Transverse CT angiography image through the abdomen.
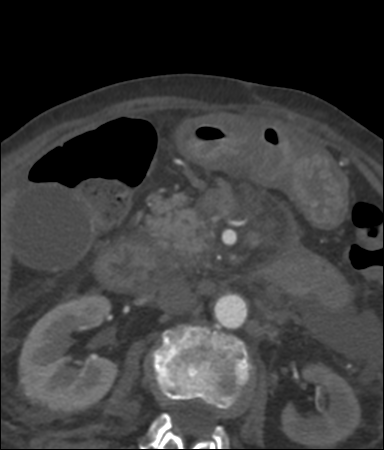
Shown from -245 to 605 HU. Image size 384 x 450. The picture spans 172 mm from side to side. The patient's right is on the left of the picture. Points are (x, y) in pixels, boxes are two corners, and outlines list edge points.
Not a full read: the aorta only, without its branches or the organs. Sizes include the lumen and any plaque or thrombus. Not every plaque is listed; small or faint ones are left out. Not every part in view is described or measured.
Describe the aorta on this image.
Abdominal aorta (216, 296)-(245, 326): single lumen, without aneurysm or stenosis, about 14 mm across.